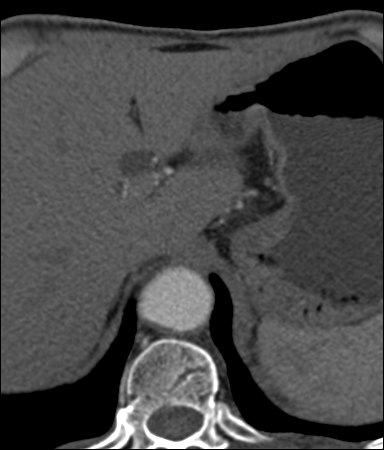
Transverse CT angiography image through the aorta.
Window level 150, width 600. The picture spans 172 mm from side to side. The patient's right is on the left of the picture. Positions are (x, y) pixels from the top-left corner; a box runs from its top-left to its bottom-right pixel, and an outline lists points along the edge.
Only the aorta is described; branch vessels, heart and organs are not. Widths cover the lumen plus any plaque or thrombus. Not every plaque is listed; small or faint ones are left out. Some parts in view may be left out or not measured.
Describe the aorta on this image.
Aorta: outline (175, 269) (184, 269) (203, 282) (209, 293) (209, 306) (204, 319) (195, 326) (178, 333) (159, 333) (144, 321) (140, 310) (141, 297) (153, 282) (168, 270)
- finding: mild dilatation
- size: measuring 32 by 28 mm
- non-calcified plaque or thrombus: (158, 328), on the right posterior side, about 40 HU